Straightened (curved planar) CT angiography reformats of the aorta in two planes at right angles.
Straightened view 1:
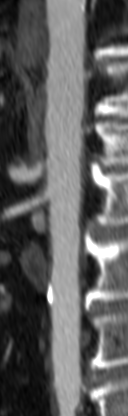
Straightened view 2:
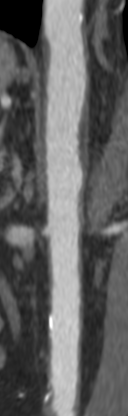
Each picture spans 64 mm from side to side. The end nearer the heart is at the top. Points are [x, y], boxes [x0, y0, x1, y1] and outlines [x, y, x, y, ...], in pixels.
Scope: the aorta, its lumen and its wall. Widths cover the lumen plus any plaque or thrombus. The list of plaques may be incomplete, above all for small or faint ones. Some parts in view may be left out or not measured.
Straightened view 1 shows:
Aorta from the descending thoracic part to the abdominal part [40, 0, 89, 415]: single lumen, without aneurysm or stenosis, up to about 24 mm wide on this picture. Non-calcified plaque or thrombus: outline [44, 17, 47, 19, 49, 32, 49, 54, 46, 62, 42, 55]; outline [49, 361, 52, 363, 53, 388, 59, 415, 53, 415, 51, 409, 51, 395, 46, 375]; [86, 119]. Wall calcification: [49, 297].
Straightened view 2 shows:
Aorta from the descending thoracic part to the abdominal part [41, 0, 89, 415]: not aneurysmal, dissected or narrowed, up to about 24 mm wide on this picture. Lumen: [65, 84]. Non-calcified plaque or thrombus: [46, 52]; [83, 132]. Wall calcification: [51, 322].
Conclusion:
No aneurysm, dissection or stenosis here. Atherosclerosis, with calcified plaque and non-calcified plaque or thrombus.